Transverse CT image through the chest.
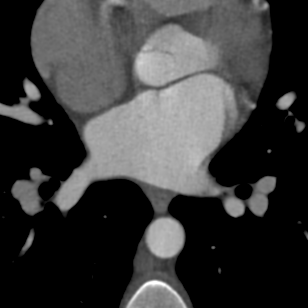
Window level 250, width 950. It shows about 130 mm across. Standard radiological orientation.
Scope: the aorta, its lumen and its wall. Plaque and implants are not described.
The image passes through the proximal ascending aorta and descending thoracic aorta.
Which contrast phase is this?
This is an arterial-phase CT angiogram. Attenuation in the aorta is near 410 HU.
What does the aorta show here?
Normal aorta.